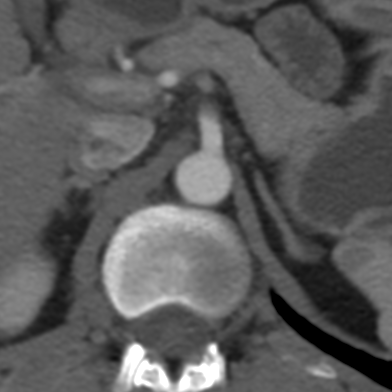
CT angiogram of the aorta, axial slice.
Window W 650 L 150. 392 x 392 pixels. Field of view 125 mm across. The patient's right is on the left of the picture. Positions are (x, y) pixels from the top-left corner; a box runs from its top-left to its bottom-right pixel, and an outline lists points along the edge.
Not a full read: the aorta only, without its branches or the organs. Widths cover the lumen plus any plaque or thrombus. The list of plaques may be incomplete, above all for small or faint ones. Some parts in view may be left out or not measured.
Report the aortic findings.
Aorta outline (206, 147) (215, 147) (220, 152) (220, 159) (228, 169) (228, 188) (217, 201) (200, 203) (192, 201) (181, 190) (179, 166): normal, about 17 mm across. Lumen: near 250 HU.